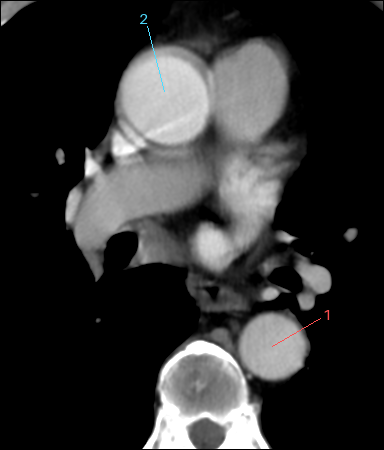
Axial CT angiography image of the chest.
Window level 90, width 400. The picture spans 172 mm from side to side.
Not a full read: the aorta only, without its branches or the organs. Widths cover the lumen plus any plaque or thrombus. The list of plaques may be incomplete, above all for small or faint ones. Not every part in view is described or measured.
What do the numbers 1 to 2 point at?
1. Patent lumen of the descending thoracic aorta.
2. Patent lumen of the ascending aorta.
Mild dilatation of the ascending aorta.